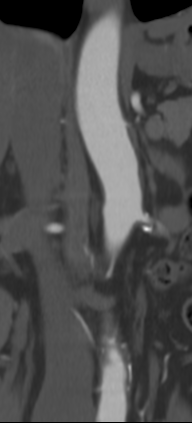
CT angiography of the abdomen, coronal view.
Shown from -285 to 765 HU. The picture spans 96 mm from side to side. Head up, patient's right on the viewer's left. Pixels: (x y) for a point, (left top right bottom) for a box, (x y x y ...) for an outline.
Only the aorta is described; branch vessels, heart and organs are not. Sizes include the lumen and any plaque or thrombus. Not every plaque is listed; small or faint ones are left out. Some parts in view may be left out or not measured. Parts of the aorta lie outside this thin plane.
FINDINGS
Aorta from the diaphragm to the abdominal part outline (104 17 114 17 118 26 117 104 136 160 142 211 140 219 132 223 117 249 110 249 108 246 104 219 105 188 86 146 77 110 77 82 84 44 93 27): single lumen, without aneurysm or stenosis, greatest width here about 21 mm.
Abdominal aorta (97 340 131 421): single lumen, without aneurysm or stenosis, greatest width here about 13 mm. Patent lumen: outline (111 340 125 371 125 414 123 421 98 421 103 372 108 362 108 351 111 346 109 341), about 420 HU. Non-calcified wall material: (117 343), about 100 HU.
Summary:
No aneurysm, dissection or stenosis here. Atherosclerosis, with non-calcified plaque or thrombus.